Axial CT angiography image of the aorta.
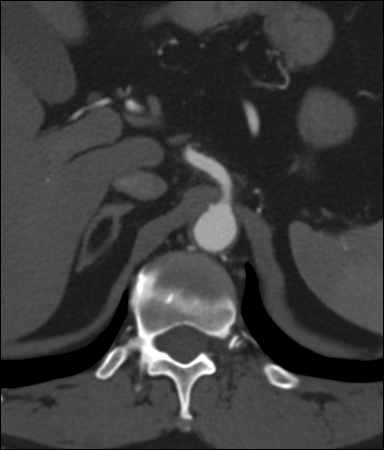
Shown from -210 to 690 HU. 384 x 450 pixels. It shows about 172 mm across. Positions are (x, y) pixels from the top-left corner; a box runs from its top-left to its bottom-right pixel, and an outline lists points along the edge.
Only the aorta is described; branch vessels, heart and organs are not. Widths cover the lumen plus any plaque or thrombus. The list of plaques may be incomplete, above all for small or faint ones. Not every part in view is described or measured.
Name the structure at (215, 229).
Lumen of the aorta.
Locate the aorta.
Outline (212, 204) (224, 206) (233, 215) (236, 225) (233, 239) (219, 251) (205, 249) (194, 236) (195, 224).
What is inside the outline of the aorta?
Lumen: about 370 HU.
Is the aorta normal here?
Single lumen, without aneurysm or stenosis.
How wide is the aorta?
21 x 18 mm.